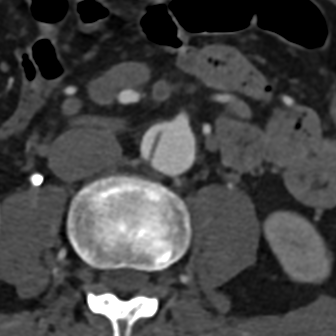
CT angiography of the abdomen, axial slice.
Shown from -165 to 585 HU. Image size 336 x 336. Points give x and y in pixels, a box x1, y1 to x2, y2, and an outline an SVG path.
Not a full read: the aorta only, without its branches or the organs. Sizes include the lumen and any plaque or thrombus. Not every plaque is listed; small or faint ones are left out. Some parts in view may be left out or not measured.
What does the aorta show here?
Abdominal aorta x1=138 y1=117 x2=193 y2=178: dissected, with a true and a false lumen. True lumen: outline M155 123H160V128L148 154L151 160L147 161L141 157V142L143 135L151 134L148 128Z, along the right wall, about 320 HU. False lumen: outline M174 117L193 135V153L187 161V169L175 177L158 172L149 155L161 123Z, near 300 HU.